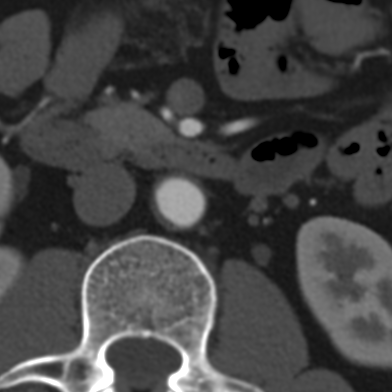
Transverse CT angiography image through the abdomen.
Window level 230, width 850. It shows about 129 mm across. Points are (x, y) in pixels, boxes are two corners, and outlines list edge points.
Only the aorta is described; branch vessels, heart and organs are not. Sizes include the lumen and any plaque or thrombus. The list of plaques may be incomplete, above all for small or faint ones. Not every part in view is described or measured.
Findings:
Abdominal aorta (149, 171)-(207, 231): no aneurysm, dissection or stenosis, measuring 20 by 19 mm. Contrast-filled lumen: (180, 201). Non-calcified plaque or thrombus: (164, 222), along the right posterior wall, near 40 HU.
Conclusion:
No aneurysm, dissection or stenosis here. Atherosclerosis, with non-calcified plaque or thrombus.